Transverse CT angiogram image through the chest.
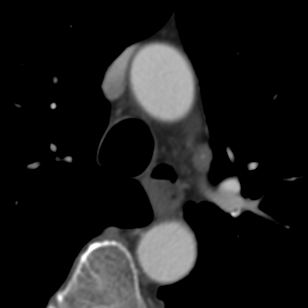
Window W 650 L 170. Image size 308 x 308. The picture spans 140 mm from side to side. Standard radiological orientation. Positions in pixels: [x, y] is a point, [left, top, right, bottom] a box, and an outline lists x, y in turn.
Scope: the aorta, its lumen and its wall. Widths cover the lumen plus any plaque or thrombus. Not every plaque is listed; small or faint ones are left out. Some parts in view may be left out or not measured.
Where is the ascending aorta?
Outline [150, 45, 174, 49, 186, 61, 190, 70, 193, 82, 191, 103, 188, 109, 175, 119, 162, 119, 151, 114, 138, 100, 133, 90, 130, 80, 132, 62, 141, 49].
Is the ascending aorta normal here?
No aneurysm, dissection or stenosis.
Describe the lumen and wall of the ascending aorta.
Lumen: near 290 HU.
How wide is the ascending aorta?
Short axis about 27 mm (oblique cut).
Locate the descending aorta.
Outline [165, 223, 178, 223, 191, 235, 193, 260, 190, 268, 175, 280, 159, 281, 141, 265, 139, 244, 149, 230].
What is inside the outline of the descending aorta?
Lumen: about 280 HU.
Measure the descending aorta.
Measuring 27 by 25 mm.
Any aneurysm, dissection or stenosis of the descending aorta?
Not aneurysmal, dissected or narrowed.